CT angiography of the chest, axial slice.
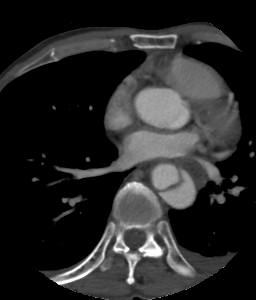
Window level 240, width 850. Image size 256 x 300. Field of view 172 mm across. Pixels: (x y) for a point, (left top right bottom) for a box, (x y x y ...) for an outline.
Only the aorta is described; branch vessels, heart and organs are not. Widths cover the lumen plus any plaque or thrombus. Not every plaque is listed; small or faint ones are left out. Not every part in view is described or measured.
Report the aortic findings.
Proximal ascending aorta (135 88 188 128): not aneurysmal, dissected or narrowed, about 26 mm wide, cut at a slant.
Descending thoracic aorta (152 164 194 207): dissection, with two lumens, short axis about 23 mm (oblique cut). True lumen: outline (161 164 172 165 177 170 178 180 160 189 153 183 152 172), along the right anterior wall, about 340 HU. False lumen: (182 196), along the left posterior wall, about 310 HU.
The ascending aorta is spared here and on the rest of the scan: Stanford type B.